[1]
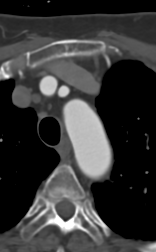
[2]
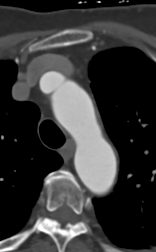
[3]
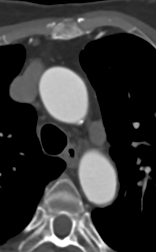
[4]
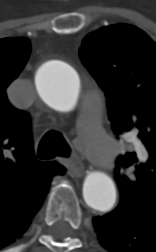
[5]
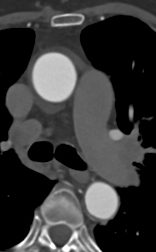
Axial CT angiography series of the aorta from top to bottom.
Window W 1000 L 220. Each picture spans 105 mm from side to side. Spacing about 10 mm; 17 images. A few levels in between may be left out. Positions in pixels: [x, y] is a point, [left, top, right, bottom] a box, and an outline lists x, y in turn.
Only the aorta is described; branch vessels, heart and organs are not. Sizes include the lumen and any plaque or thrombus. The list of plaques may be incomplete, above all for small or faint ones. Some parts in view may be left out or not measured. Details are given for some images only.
Image 1. Aortic arch [64, 100, 110, 176]: no aneurysm, dissection or stenosis, cut lengthwise, about 23 mm wide.
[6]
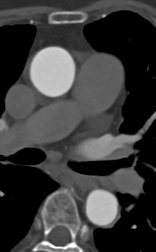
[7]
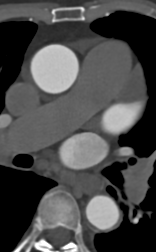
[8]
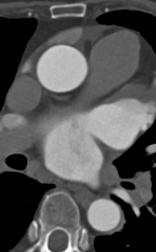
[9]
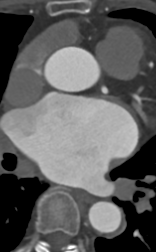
Image 6. Ascending aorta [30, 47, 73, 95]: not aneurysmal, dissected or narrowed, measuring 33 by 30 mm. Descending aorta [87, 191, 116, 224]: no aneurysm, dissection or stenosis, 24 x 20 mm.
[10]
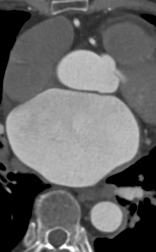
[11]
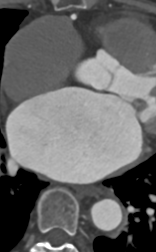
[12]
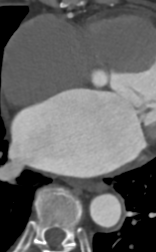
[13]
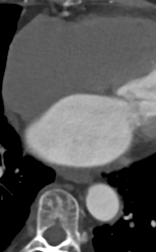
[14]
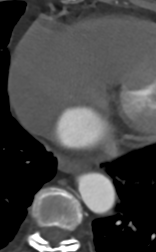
Image 11. Descending aorta [92, 199, 123, 229]: single lumen, without aneurysm or stenosis, 23 x 20 mm.
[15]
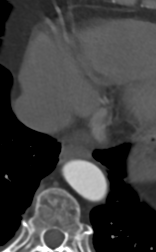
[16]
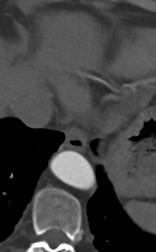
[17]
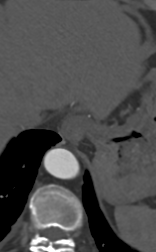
Image 17. Aorta [45, 149, 77, 178]: single lumen, without aneurysm or stenosis, measuring 24 by 19 mm.
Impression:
No aneurysm, dissection or stenosis on these images.